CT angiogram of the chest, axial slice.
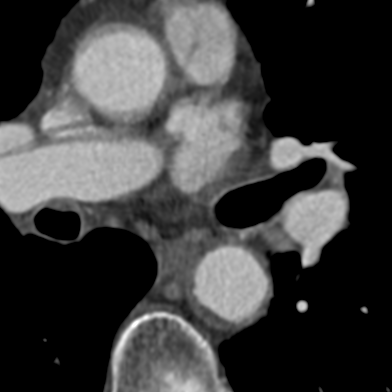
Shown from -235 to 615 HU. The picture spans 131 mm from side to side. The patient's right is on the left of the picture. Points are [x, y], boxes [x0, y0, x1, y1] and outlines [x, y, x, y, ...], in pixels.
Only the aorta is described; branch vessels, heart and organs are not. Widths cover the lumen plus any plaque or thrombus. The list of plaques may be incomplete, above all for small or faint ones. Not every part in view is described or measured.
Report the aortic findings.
[{"segment": "ascending aorta", "location": "outline [118, 32, 145, 34, 163, 54, 165, 76, 161, 88, 142, 109, 106, 111, 78, 89, 78, 56, 94, 40]", "finding": "no aneurysm, dissection or stenosis", "size": "diameter about 29 mm"},
{"segment": "descending aorta", "location": "outline [218, 248, 241, 248, 257, 262, 265, 276, 265, 293, 259, 309, 245, 323, 235, 327, 208, 323, 192, 305, 192, 276, 202, 260]", "finding": "single lumen, without aneurysm or stenosis", "size": "about 26 mm across", "contrast-filled lumen": "near 350 HU", "non-calcified wall material": "outline [193, 296, 220, 316, 236, 320, 237, 325, 218, 327, 208, 323, 194, 309], along the right posterior wall, about 30 HU"}]